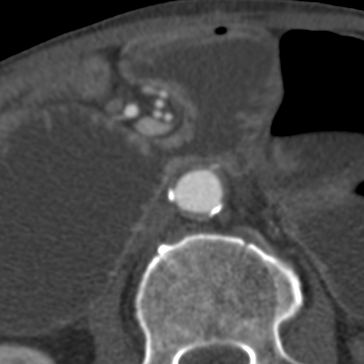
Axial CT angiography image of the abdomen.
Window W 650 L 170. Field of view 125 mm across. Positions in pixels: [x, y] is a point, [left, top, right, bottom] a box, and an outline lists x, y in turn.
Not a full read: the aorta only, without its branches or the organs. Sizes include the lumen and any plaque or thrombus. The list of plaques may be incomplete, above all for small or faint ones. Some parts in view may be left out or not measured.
Findings:
Abdominal aorta outline [192, 165, 210, 167, 220, 175, 226, 187, 224, 205, 214, 217, 204, 221, 187, 219, 167, 199, 167, 190, 178, 173]: not aneurysmal, dissected or narrowed, about 20 mm across. Patent lumen: outline [204, 169, 220, 183, 220, 202, 203, 212, 183, 209, 176, 202, 174, 188, 184, 175]. Non-calcified plaque or thrombus: [195, 216], on the posterior side. Wall calcification: [171, 196], along the right wall; [216, 209], on the left posterior side.
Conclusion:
No aneurysm, dissection or stenosis here. Atherosclerosis, with calcified and non-calcified wall material.